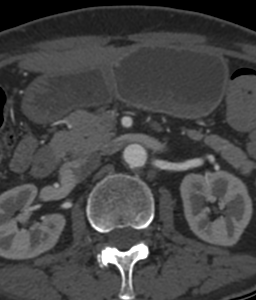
Axial CT angiography image of the abdomen.
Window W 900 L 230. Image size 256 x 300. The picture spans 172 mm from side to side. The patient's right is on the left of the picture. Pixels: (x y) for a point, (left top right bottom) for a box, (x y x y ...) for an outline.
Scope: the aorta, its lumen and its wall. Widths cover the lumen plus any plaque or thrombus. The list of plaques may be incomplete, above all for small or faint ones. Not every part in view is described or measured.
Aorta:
Abdominal aorta (123 144 146 168): not aneurysmal, dissected or narrowed, diameter about 16 mm.
Summary:
No aneurysm, dissection or stenosis here.